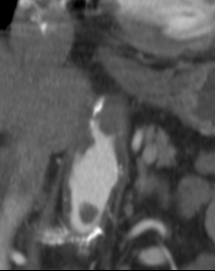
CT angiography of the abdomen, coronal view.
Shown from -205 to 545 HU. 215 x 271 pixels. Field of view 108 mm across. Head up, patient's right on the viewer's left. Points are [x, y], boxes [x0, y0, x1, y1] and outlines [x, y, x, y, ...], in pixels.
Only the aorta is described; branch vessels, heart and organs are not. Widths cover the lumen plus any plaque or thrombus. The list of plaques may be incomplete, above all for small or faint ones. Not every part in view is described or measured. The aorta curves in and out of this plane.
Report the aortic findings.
[{"segment": "abdominal aorta", "location": "[60, 96, 126, 245]", "finding": "mild dilatation", "size": "up to about 28 mm wide on this picture", "patent lumen": "outline [95, 122, 104, 136, 111, 137, 112, 152, 116, 161, 114, 168, 118, 175, 110, 188, 98, 224, 92, 225, 84, 234, 73, 230, 70, 224, 72, 207, 69, 176, 75, 155, 84, 154, 95, 142, 95, 137, 89, 129]", "non-calcified plaque or thrombus": "outline [86, 120, 94, 142, 84, 153, 74, 154, 71, 171, 66, 177, 72, 147, 79, 142]; outline [84, 204, 96, 209, 96, 215, 89, 223, 84, 223, 81, 219, 80, 211]; outline [106, 101, 114, 101, 123, 109, 116, 119, 120, 124, 118, 133, 122, 142, 120, 144, 123, 159, 121, 163, 118, 163, 115, 158, 112, 137, 104, 135, 95, 120]", "calcified plaque": "[97, 231]; [98, 108]"}]